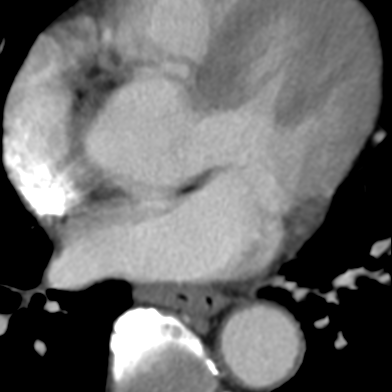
Transverse CT angiogram image through the chest.
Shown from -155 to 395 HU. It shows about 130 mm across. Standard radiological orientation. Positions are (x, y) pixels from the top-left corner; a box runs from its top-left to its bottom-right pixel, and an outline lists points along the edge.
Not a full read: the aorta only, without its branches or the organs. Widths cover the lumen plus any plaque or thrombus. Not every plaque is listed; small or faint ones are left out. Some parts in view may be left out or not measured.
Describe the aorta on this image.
Descending aorta: (214, 298)-(306, 391)
- finding: single lumen, without aneurysm or stenosis
- size: partly outside the picture
- contrast-filled lumen: outline (259, 307) (275, 310) (292, 325) (296, 354) (282, 376) (266, 384) (251, 384) (226, 361) (222, 336) (235, 315), about 220 HU
- non-calcified wall material: outline (245, 298) (259, 298) (262, 304) (227, 320) (221, 349) (225, 361) (241, 379) (252, 385) (251, 390) (239, 388) (214, 359) (214, 335) (220, 321), on the right side; outline (287, 369) (294, 369) (295, 373) (284, 384) (270, 391) (259, 390) (260, 385) (272, 383), on the left posterior side; outline (296, 328) (306, 337) (306, 356) (300, 368) (293, 364) (297, 354), on the left side